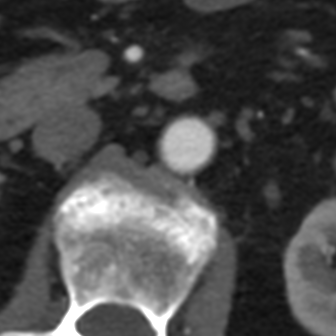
CT angiogram of the abdomen, axial slice.
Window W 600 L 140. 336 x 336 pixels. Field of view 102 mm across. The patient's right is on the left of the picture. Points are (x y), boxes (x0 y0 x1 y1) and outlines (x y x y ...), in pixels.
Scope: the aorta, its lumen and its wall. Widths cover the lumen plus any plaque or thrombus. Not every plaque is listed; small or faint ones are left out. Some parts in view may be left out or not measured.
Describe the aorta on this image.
Abdominal aorta: (165 119 210 169)
- finding: single lumen, without aneurysm or stenosis
- size: about 15 mm across